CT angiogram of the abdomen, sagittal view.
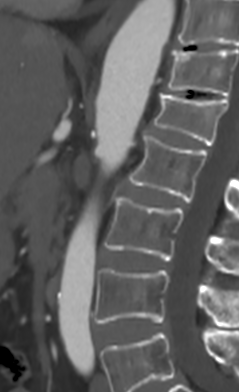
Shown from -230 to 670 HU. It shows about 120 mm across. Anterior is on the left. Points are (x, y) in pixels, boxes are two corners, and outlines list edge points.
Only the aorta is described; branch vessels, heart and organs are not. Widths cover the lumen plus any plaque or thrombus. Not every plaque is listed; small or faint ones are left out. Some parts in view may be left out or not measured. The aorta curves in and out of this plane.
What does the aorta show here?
Aorta from the descending thoracic part to the abdominal part outline (147, 0) (171, 0) (171, 22) (166, 39) (160, 47) (155, 72) (148, 86) (143, 107) (132, 129) (130, 144) (115, 165) (108, 165) (105, 159) (97, 154) (99, 138) (93, 135) (93, 130) (97, 126) (97, 100) (104, 79) (106, 61) (121, 28) (137, 8): single lumen, without aneurysm or stenosis, up to about 24 mm wide on this picture.
Abdominal aorta outline (83, 222) (90, 222) (92, 225) (93, 265) (87, 315) (92, 357) (71, 357) (62, 334) (61, 301) (59, 299) (61, 296) (58, 291) (62, 287) (70, 243): not aneurysmal, dissected or narrowed, up to about 14 mm wide on this picture. Calcified plaque: (60, 294).